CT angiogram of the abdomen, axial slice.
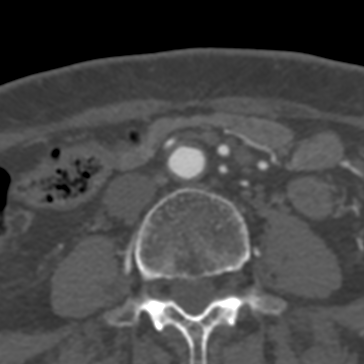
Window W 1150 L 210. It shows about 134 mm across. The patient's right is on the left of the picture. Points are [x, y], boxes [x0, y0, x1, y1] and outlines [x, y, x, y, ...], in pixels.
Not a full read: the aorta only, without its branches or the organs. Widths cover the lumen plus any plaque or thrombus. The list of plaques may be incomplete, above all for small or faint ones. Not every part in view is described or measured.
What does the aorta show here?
Abdominal aorta outline [179, 145, 195, 147, 203, 153, 204, 166, 195, 177, 180, 177, 169, 168, 169, 156]: not aneurysmal, dissected or narrowed, diameter about 13 mm. Contrast-filled lumen: near 490 HU.